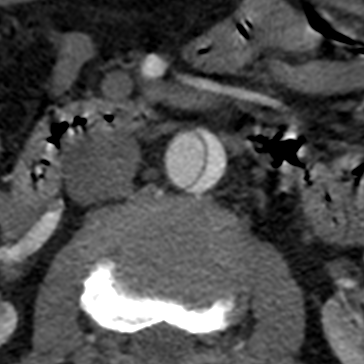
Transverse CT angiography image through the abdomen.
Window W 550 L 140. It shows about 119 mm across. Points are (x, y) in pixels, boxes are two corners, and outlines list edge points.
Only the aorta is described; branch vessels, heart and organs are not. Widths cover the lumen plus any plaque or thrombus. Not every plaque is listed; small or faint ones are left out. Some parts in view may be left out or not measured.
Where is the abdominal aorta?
(166, 132)-(225, 191).
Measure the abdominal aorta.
20 x 19 mm.
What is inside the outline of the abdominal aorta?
True lumen: outline (182, 134) (192, 134) (202, 145) (200, 170) (194, 180) (183, 187) (172, 180) (166, 166) (170, 146), along the right wall, about 220 HU. False lumen: (215, 163), on the left side, about 260 HU.
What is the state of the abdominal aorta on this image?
Dissection, with two lumens.